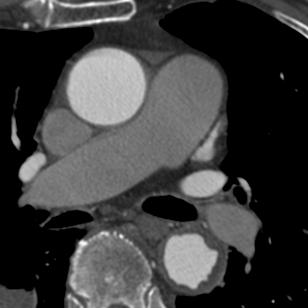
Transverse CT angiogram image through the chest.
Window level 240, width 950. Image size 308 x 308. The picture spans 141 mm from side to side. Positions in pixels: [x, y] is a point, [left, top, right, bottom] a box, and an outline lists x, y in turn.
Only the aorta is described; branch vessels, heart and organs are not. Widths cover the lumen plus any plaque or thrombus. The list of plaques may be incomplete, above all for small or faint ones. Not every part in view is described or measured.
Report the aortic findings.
[{"segment": "proximal ascending aorta", "location": "[68, 49, 143, 123]", "finding": "borderline calibre; not dissected or narrowed", "size": "36 x 34 mm"},
{"segment": "descending aorta", "location": "[165, 233, 219, 287]", "finding": "no aneurysm, dissection or stenosis", "size": "diameter about 26 mm", "patent lumen": "about 430 HU", "non-calcified wall material": "[210, 245], on the left anterior side; [213, 273], on the left posterior side"}]